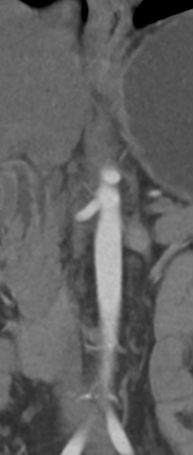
Coronal CT angiography reformat of the abdominal aorta.
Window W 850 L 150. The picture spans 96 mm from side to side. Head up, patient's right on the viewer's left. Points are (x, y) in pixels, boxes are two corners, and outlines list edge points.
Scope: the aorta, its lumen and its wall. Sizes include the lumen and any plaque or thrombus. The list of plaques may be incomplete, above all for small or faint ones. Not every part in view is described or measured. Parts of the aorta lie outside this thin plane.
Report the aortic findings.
[{"segment": "abdominal aorta", "location": "outline (102, 171) (119, 174) (119, 179) (111, 185) (119, 197) (116, 208) (120, 221) (120, 299) (108, 376) (103, 376) (103, 320) (97, 292) (96, 234) (101, 212) (89, 206) (97, 198) (103, 182)", "finding": "unremarkable", "size": "only partly in this plane"}]